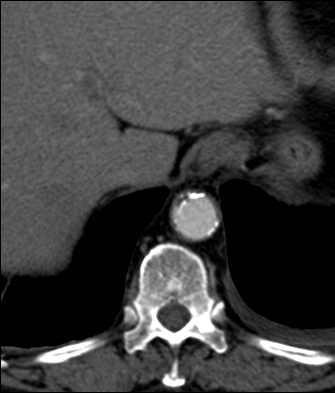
Transverse CT angiography image through the aorta.
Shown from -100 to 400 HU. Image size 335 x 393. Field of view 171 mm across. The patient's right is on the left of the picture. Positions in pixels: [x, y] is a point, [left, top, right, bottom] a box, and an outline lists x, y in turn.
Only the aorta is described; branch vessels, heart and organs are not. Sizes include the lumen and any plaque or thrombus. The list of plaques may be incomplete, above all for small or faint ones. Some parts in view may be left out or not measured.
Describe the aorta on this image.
Aorta [173, 193, 218, 239]: not aneurysmal, dissected or narrowed, diameter about 23 mm. Patent lumen: [195, 218]. Calcified plaque: [193, 195], on the right anterior side; [216, 223], on the left posterior side.